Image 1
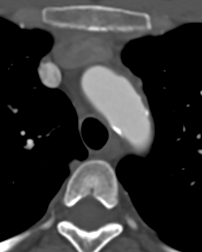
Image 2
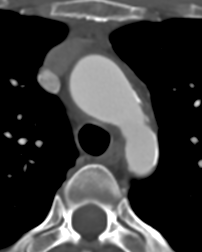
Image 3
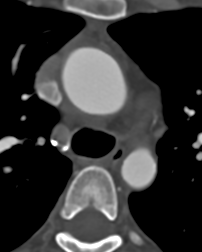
Consecutive axial CT angiography images running from head to feet.
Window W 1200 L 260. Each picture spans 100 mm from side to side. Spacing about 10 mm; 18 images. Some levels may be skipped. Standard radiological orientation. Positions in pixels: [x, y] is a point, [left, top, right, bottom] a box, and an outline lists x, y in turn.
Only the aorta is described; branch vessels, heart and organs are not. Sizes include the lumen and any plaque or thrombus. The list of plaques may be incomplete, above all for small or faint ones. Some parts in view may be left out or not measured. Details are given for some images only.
Image 2. Aortic arch outline [92, 55, 101, 56, 112, 62, 123, 74, 128, 84, 140, 94, 139, 108, 143, 115, 143, 123, 154, 130, 157, 144, 155, 162, 145, 172, 133, 170, 126, 164, 128, 138, 122, 128, 108, 120, 89, 114, 72, 95, 72, 72, 82, 59]: not aneurysmal, dissected or narrowed, seen along its length, about 26 mm in width. Wall calcification: [137, 99]; [156, 153].
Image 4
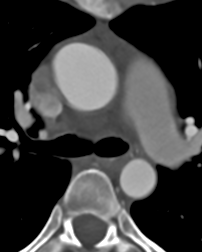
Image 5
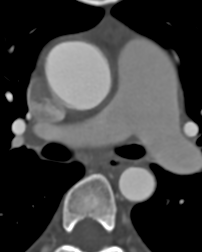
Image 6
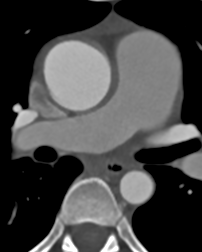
Image 4. Ascending aorta outline [70, 44, 92, 47, 103, 54, 112, 66, 113, 91, 111, 97, 103, 105, 94, 108, 78, 107, 68, 100, 60, 88, 55, 68, 56, 57, 64, 47]: single lumen, without aneurysm or stenosis, short axis about 27 mm (oblique cut). Descending thoracic aorta outline [134, 160, 146, 163, 154, 174, 154, 184, 142, 195, 130, 195, 121, 184, 121, 175, 125, 167]: single lumen, without aneurysm or stenosis, measuring 18 by 17 mm.
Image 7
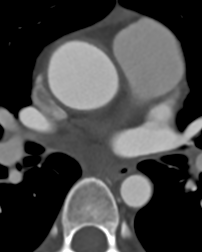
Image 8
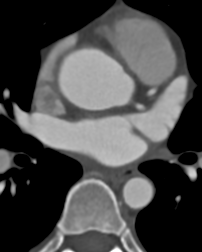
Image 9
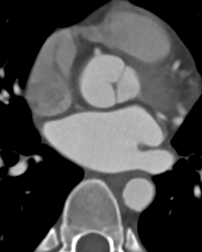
Image 7. Ascending aorta outline [71, 42, 85, 43, 97, 48, 111, 62, 116, 74, 116, 88, 112, 96, 102, 104, 89, 108, 73, 107, 59, 99, 52, 90, 49, 83, 51, 59, 60, 47]: not aneurysmal, dissected or narrowed, about 34 mm across. Descending thoracic aorta outline [130, 177, 140, 177, 147, 182, 148, 196, 142, 204, 129, 204, 122, 197, 122, 184]: not aneurysmal, dissected or narrowed, about 14 mm across.
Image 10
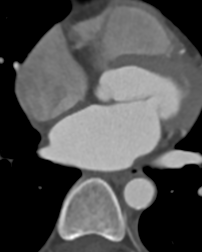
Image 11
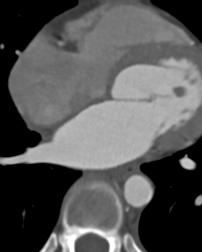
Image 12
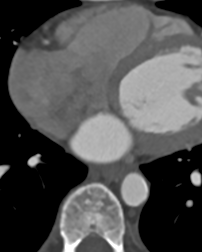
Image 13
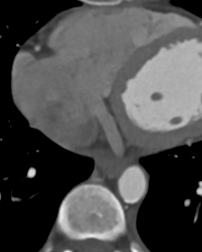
Image 12. Descending thoracic aorta outline [130, 175, 144, 177, 150, 184, 150, 192, 138, 204, 129, 204, 122, 193, 122, 185]: no aneurysm, dissection or stenosis, 15 x 14 mm.
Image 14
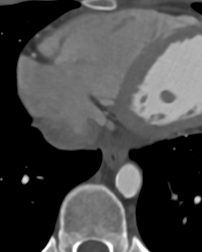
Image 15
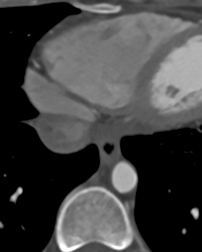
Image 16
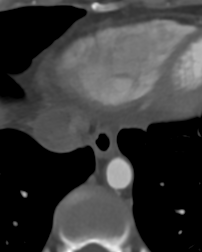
Image 14. Descending thoracic aorta outline [125, 166, 132, 166, 138, 172, 139, 182, 134, 197, 125, 197, 112, 181, 112, 175]: single lumen, without aneurysm or stenosis, measuring 16 by 13 mm. Contrast-filled lumen: [127, 180]. Wall calcification: [128, 195], on the posterior side.
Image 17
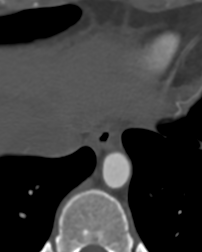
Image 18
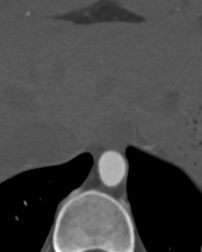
Image 17. Aorta outline [110, 155, 121, 155, 127, 162, 127, 177, 120, 185, 110, 185, 103, 175, 105, 160]: not aneurysmal, dissected or narrowed, measuring 16 by 13 mm.
Summary:
No dissection or stenosis on these images. Atherosclerosis, with calcified plaque.